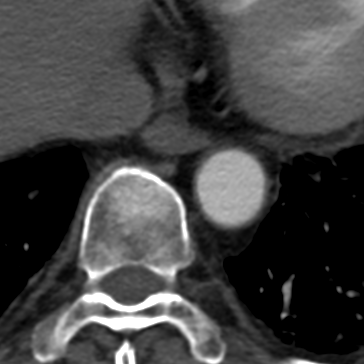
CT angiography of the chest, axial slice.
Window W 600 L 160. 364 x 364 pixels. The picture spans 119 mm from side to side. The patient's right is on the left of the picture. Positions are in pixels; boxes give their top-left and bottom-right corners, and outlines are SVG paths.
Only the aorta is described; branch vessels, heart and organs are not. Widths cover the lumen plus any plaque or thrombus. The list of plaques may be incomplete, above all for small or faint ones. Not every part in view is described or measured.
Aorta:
Descending aorta x1=197 y1=151 x2=262 y2=224: not aneurysmal, dissected or narrowed, about 23 mm across. Contrast-filled lumen: near 260 HU.
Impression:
No aneurysm, dissection or stenosis here.